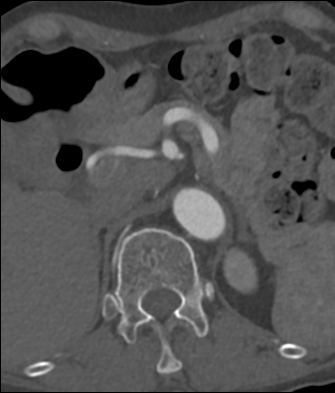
Axial CT angiography image of the aorta.
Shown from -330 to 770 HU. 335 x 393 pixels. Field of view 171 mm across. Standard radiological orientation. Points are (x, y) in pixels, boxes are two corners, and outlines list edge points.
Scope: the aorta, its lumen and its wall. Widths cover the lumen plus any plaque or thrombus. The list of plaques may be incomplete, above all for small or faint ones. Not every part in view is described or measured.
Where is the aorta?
(173, 189)-(224, 239).
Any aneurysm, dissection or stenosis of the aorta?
No aneurysm, dissection or stenosis.
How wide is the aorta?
About 22 mm wide, cut at a slant.
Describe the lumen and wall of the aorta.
Patent lumen: about 420 HU.